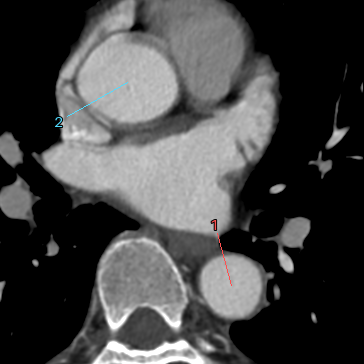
Axial CT angiography image of the chest.
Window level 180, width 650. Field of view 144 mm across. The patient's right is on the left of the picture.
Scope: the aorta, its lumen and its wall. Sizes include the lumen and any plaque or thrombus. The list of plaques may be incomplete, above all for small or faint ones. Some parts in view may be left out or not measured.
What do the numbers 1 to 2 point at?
1. Patent lumen of the descending aorta.
2. Patent lumen of the proximal ascending aorta.
Borderline calibre of the proximal ascending aorta.